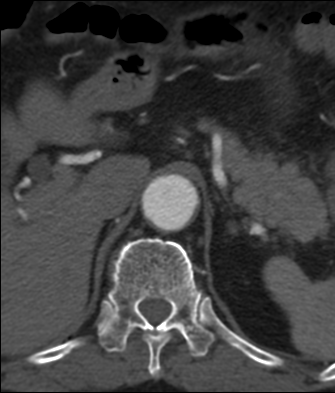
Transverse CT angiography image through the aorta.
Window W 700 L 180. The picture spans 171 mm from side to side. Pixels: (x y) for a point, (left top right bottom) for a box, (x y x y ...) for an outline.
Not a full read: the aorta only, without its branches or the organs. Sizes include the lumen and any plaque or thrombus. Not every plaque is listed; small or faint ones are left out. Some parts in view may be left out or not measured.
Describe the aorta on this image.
Aorta outline (169 176 184 178 194 189 195 194 195 204 188 219 181 226 175 228 158 226 145 213 143 201 145 190 152 182): no aneurysm, dissection or stenosis, measuring 28 by 26 mm.